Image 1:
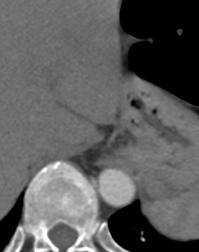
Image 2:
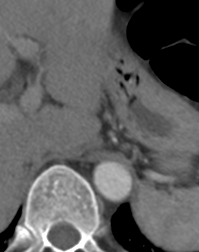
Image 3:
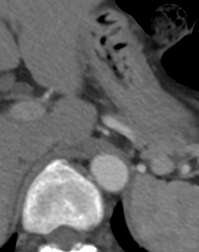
CT angiography of the aorta, axial stack going downward.
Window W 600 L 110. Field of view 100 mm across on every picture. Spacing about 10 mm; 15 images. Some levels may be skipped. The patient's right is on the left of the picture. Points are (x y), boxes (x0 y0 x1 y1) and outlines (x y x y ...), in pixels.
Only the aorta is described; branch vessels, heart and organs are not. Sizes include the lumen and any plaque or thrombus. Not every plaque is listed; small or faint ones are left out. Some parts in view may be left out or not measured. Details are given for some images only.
Image 3. Aorta (93 155 126 189): no aneurysm, dissection or stenosis, 19 x 15 mm.
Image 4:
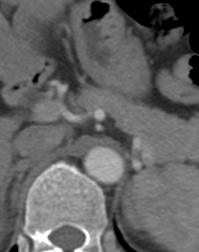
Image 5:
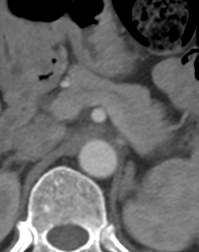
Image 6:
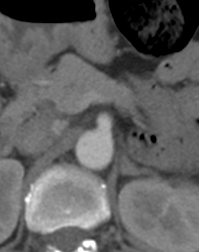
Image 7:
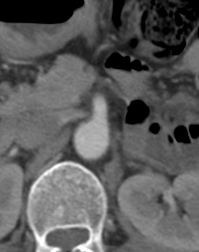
Image 6. Abdominal aorta (77 131 110 166): no aneurysm, dissection or stenosis, about 18 mm across.
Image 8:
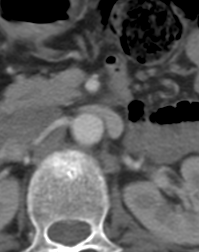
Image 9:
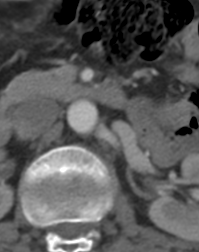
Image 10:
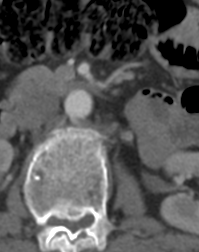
Image 9. Abdominal aorta (69 102 96 130): no aneurysm, dissection or stenosis, about 14 mm across.
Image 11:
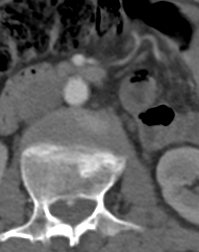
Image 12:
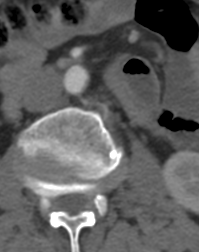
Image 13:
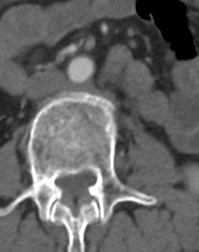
Image 11. Abdominal aorta (65 78 86 102): single lumen, without aneurysm or stenosis, 13 x 11 mm.
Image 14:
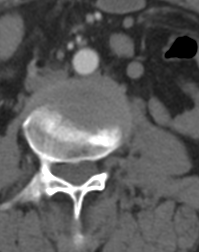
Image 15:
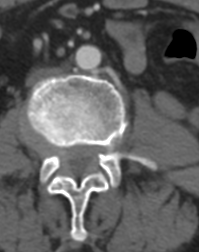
Image 15. Abdominal aorta (77 47 98 68): not aneurysmal, dissected or narrowed, about 11 mm across.
Summary:
No aneurysm, dissection or stenosis on these images.